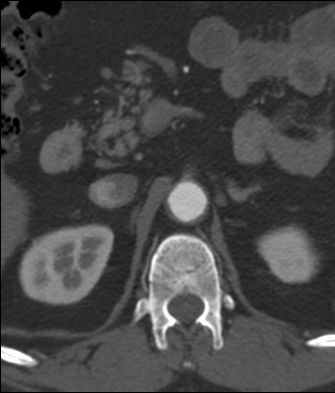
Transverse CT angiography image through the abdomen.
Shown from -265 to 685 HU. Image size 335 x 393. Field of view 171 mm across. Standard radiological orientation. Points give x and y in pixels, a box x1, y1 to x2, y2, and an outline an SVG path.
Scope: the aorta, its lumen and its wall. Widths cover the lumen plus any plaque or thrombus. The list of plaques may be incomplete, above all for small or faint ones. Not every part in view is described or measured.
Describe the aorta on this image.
Abdominal aorta x1=170 y1=183 x2=205 y2=219: not aneurysmal, dissected or narrowed, diameter about 18 mm.